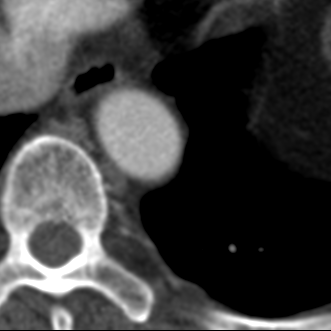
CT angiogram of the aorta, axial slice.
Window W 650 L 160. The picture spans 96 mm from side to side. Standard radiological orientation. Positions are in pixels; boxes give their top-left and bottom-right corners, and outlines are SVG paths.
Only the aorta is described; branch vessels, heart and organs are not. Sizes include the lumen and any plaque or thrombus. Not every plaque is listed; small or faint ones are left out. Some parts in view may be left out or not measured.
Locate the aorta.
x1=97 y1=92 x2=179 y2=178.
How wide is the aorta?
Short axis about 21 mm (oblique cut).
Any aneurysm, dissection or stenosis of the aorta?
Single lumen, without aneurysm or stenosis.
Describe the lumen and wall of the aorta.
Patent lumen: about 260 HU.